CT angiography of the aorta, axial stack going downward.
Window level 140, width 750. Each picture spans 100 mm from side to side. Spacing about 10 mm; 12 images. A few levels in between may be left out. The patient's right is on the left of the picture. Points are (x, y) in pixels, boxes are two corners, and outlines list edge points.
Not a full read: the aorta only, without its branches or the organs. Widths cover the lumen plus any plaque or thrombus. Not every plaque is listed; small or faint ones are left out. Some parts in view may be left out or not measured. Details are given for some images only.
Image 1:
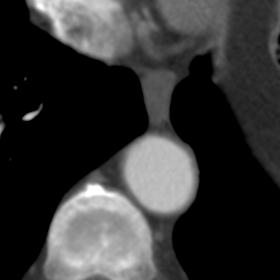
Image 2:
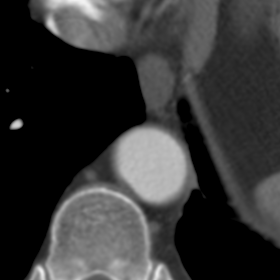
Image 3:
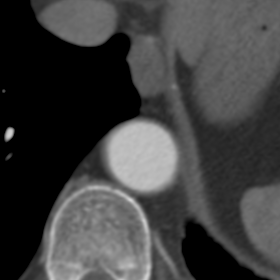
Image 3. Descending aorta (102, 120)-(183, 194): not aneurysmal, dissected or narrowed, measuring 30 by 25 mm. Non-calcified wall material: (105, 158), on the right side; (179, 166), on the left side.
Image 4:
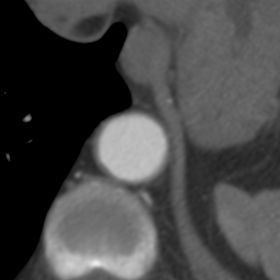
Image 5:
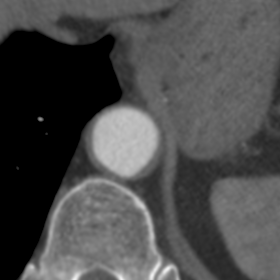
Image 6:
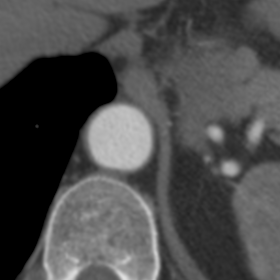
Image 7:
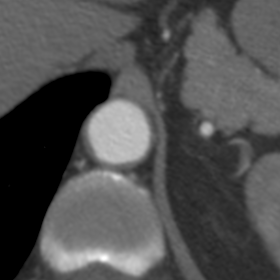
Image 5. Descending aorta (85, 109)-(161, 179): single lumen, without aneurysm or stenosis, 27 x 25 mm. Lumen: (125, 140). Non-calcified wall material: (89, 146), along the right wall; (151, 162), on the left posterior side.
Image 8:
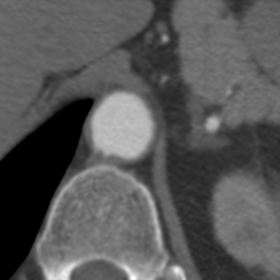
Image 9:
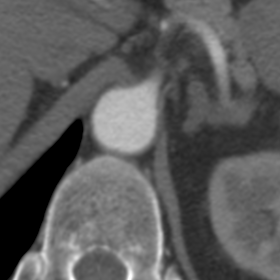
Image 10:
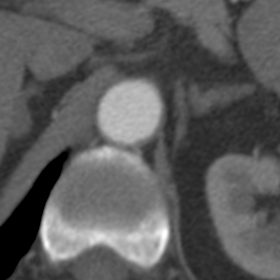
Image 9. Aorta (94, 88)-(155, 151): single lumen, without aneurysm or stenosis, 24 x 22 mm.
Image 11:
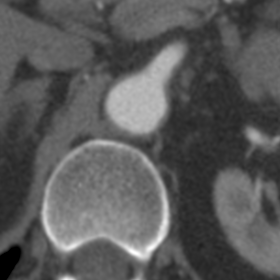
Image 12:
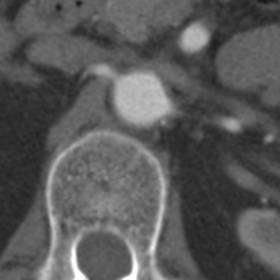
Image 12. Aorta (111, 73)-(170, 127): no aneurysm, dissection or stenosis, 21 x 20 mm.
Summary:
No aneurysm, dissection or stenosis on these images. Atherosclerosis, with non-calcified plaque or thrombus.